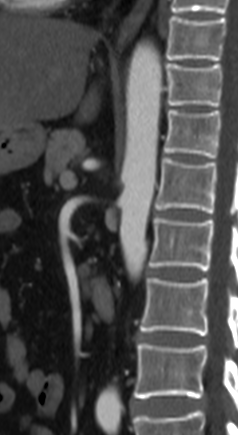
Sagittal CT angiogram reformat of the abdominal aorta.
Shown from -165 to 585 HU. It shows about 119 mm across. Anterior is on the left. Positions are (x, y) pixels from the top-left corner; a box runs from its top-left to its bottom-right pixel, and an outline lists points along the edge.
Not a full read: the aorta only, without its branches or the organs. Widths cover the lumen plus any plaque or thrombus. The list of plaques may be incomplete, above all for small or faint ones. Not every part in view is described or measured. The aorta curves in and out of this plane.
FINDINGS
Aorta from the diaphragm to the abdominal part outline (142, 41) (151, 43) (160, 56) (162, 90) (157, 126) (156, 177) (145, 228) (145, 259) (138, 277) (132, 277) (126, 267) (121, 245) (122, 211) (119, 201) (123, 187) (122, 163) (126, 144) (127, 69) (133, 51): not aneurysmal, dissected or narrowed, greatest width here about 18 mm.
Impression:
No aneurysm, dissection or stenosis here.